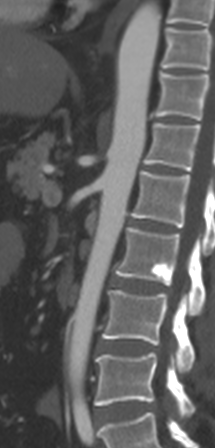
Sagittal CT angiography reformat of the abdominal aorta.
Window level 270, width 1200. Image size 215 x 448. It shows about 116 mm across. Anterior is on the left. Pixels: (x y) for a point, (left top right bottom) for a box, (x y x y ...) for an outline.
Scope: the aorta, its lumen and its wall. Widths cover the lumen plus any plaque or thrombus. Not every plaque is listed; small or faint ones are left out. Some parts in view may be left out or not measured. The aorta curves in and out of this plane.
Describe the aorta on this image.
Aorta from the descending thoracic part to the abdominal part outline (144 3 155 3 160 14 147 96 146 137 128 195 126 214 97 304 81 385 86 407 73 407 69 342 73 314 99 224 102 194 94 189 93 184 107 164 106 153 112 140 119 45 130 20): unremarkable, up to about 20 mm wide on this picture.